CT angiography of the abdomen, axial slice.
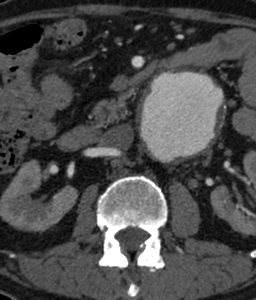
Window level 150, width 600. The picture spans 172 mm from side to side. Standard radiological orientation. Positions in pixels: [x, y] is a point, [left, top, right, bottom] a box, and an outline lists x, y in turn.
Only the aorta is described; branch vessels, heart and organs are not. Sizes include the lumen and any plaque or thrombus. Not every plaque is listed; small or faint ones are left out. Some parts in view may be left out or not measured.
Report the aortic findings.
Abdominal aorta outline [184, 72, 197, 73, 208, 77, 212, 84, 221, 91, 221, 102, 216, 109, 214, 119, 214, 125, 218, 130, 218, 139, 207, 151, 177, 155, 169, 160, 162, 160, 151, 151, 142, 136, 144, 103, 152, 91, 152, 83, 158, 76, 163, 73, 175, 74]: aneurysm, measuring 62 by 53 mm.